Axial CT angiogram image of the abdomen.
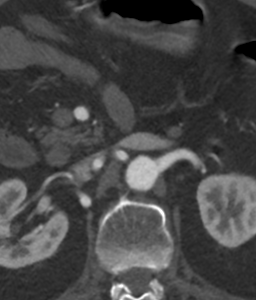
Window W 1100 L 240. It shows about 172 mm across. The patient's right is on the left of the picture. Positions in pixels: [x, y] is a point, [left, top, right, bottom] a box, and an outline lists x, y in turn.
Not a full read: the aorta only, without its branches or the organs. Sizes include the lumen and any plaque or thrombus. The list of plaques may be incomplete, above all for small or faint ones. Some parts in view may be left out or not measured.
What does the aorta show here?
Abdominal aorta [126, 156, 160, 189]: single lumen, without aneurysm or stenosis, 24 x 21 mm. Contrast-filled lumen: about 510 HU.